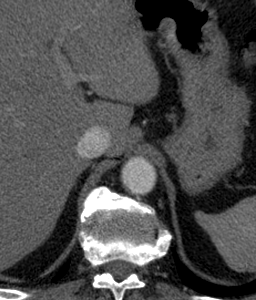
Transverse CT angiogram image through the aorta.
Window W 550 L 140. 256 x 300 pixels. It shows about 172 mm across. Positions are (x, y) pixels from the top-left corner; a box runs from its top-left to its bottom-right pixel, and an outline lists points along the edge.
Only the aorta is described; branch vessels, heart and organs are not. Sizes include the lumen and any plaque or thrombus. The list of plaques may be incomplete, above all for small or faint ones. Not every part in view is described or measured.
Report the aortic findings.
Aorta: (123, 158)-(154, 192)
- finding: not aneurysmal, dissected or narrowed
- size: about 22 mm across
- contrast-filled lumen: about 210 HU